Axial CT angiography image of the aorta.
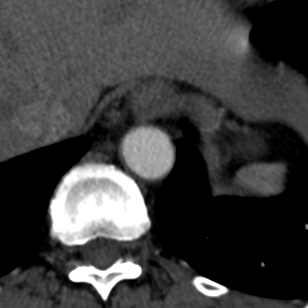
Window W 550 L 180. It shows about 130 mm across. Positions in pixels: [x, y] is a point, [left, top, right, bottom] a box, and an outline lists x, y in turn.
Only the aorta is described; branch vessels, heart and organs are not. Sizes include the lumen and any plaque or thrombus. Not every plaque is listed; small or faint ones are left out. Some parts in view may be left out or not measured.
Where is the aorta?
Outline [138, 128, 155, 128, 170, 143, 173, 152, 171, 165, 165, 173, 155, 178, 146, 178, 136, 173, 126, 163, 123, 155, 123, 139].
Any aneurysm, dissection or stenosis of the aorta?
Single lumen, without aneurysm or stenosis.
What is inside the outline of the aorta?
Contrast-filled lumen: near 260 HU.
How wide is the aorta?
23 x 20 mm.